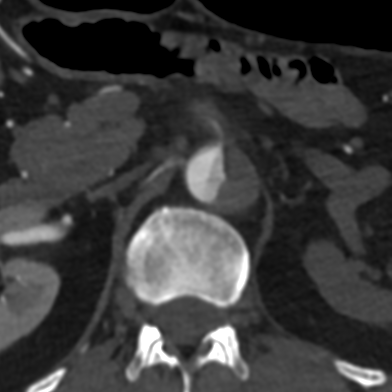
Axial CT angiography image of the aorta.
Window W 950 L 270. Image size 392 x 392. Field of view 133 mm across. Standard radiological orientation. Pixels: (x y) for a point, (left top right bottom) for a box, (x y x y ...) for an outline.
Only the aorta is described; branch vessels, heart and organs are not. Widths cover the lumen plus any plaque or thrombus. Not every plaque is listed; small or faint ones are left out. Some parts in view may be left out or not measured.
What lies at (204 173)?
True lumen of the aorta.
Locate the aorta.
(185 146 255 212).
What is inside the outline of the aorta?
True lumen: outline (209 146 220 147 224 180 220 182 216 196 205 202 189 190 185 171 187 163), along the right wall. False lumen: outline (222 146 241 148 255 174 255 194 251 202 237 212 219 212 209 207 225 180), on the left side, about 70 HU.
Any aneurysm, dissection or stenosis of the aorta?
Dissected, with a true and a false lumen.
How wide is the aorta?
Diameter about 24 mm.